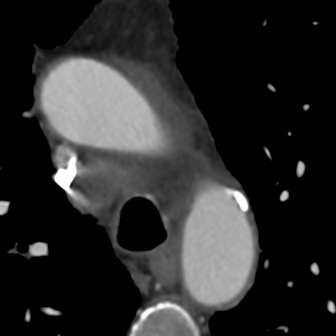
Transverse CT angiography image through the chest.
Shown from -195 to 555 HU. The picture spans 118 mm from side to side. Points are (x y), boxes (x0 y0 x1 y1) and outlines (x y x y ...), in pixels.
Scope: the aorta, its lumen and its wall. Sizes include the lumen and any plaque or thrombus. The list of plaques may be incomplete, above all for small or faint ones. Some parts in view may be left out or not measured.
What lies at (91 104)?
Lumen of the ascending aorta.
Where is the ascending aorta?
(42 60 158 148).
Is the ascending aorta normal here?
Single lumen, without aneurysm or stenosis.
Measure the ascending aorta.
About 28 mm wide, cut at a slant.
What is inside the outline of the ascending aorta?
Lumen: near 330 HU.
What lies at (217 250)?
Lumen of the descending aorta.
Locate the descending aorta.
(184 188 252 303).
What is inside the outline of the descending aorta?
Lumen: about 300 HU. Calcified plaque: (242 201).
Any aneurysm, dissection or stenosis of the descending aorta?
Single lumen, without aneurysm or stenosis.
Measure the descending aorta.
Seen along its length, about 24 mm in width.